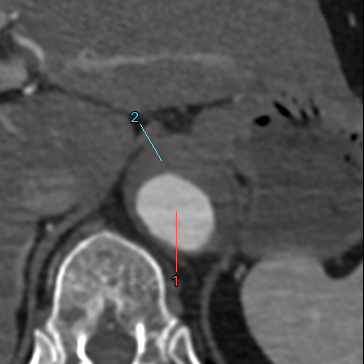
Axial CT angiography image of the aorta.
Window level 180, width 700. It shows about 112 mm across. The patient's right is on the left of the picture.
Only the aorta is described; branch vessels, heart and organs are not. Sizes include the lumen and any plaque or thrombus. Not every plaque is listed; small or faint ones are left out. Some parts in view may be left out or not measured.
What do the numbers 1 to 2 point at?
1. Lumen of the aorta.
2. Wall thickening in the aorta.
Non-enhancing wall thickening of the aorta.